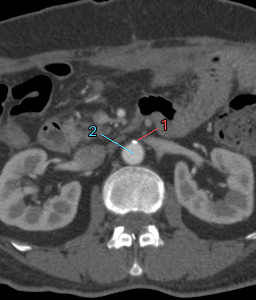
Transverse CT angiogram image through the abdomen.
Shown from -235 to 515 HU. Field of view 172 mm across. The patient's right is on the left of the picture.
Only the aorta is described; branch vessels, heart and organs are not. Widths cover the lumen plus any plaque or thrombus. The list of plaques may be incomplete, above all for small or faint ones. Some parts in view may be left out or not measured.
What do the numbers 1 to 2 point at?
1. Calcified plaque in the abdominal aorta.
2. Contrast-filled lumen of the abdominal aorta.
No aneurysm, dissection or stenosis here. Atherosclerosis, with calcified plaque.